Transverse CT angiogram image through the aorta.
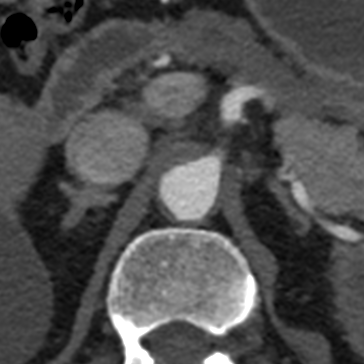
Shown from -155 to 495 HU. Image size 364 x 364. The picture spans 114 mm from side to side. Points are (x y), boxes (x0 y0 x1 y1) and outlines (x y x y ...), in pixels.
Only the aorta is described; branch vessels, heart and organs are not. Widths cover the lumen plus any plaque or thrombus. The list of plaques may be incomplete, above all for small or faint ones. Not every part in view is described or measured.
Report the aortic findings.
Aorta (159 160 218 219): single lumen, without aneurysm or stenosis, 19 x 18 mm.